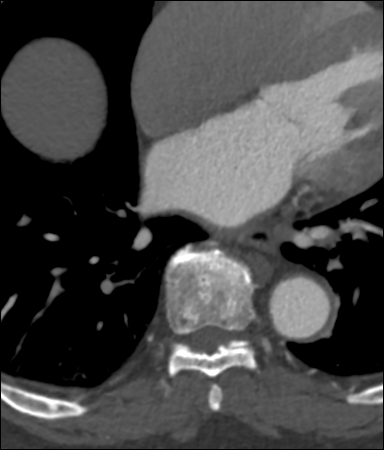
CT angiogram of the chest, axial slice.
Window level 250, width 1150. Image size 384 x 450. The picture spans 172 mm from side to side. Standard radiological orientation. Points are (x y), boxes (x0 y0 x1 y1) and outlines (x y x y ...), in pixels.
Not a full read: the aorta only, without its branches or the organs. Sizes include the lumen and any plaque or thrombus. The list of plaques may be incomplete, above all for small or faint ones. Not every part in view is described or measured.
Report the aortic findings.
Descending thoracic aorta: (270 275 335 338)
- finding: not aneurysmal, dissected or narrowed
- size: measuring 30 by 28 mm
- patent lumen: about 420 HU
- non-calcified wall material: (326 289), on the left side, about 60 HU